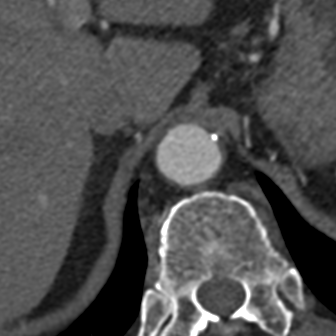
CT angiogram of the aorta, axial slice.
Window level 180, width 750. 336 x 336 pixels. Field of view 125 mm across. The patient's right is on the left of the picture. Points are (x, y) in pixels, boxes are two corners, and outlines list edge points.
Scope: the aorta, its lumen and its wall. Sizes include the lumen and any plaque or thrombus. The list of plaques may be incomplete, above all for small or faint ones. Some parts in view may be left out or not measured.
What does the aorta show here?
[{"segment": "aorta", "location": "(158, 125)-(220, 182)", "finding": "single lumen, without aneurysm or stenosis", "size": "24 x 22 mm", "calcified plaque": "(214, 137), on the left anterior side"}]